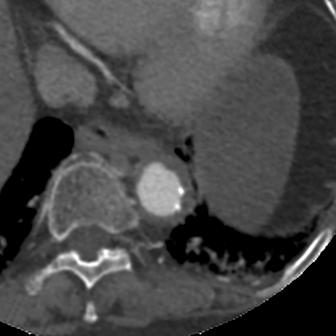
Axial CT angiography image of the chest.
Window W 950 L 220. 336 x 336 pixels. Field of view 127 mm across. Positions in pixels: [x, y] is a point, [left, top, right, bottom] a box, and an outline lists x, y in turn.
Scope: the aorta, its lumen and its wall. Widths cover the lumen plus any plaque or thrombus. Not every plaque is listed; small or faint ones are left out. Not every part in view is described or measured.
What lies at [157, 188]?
Contrast-filled lumen of the descending thoracic aorta.
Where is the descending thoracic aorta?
Outline [158, 154, 178, 158, 190, 175, 190, 206, 179, 219, 171, 222, 148, 219, 134, 200, 138, 170, 147, 159].
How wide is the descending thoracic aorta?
26 x 22 mm.
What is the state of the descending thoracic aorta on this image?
No aneurysm, dissection or stenosis.
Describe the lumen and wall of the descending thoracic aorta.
Contrast-filled lumen: outline [151, 163, 160, 163, 174, 172, 180, 181, 176, 197, 169, 207, 169, 215, 156, 215, 147, 210, 136, 192, 143, 169], near 400 HU. Non-calcified wall material: [175, 165], along the left anterior wall. Calcified plaque: [180, 190], on the left posterior side.